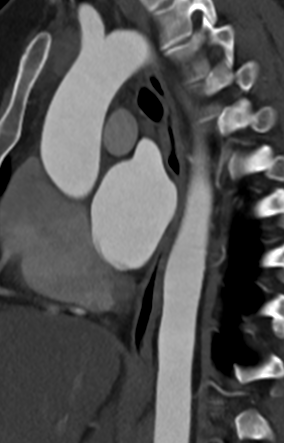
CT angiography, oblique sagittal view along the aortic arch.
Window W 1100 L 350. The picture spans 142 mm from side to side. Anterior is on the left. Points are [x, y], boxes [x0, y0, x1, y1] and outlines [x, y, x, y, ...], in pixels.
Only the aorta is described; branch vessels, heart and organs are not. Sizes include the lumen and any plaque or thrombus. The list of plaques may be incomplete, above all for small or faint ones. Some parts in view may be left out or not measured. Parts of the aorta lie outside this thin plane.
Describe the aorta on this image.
Aorta from the ascending part to the arch: outline [121, 31, 140, 35, 147, 44, 148, 54, 145, 60, 123, 79, 107, 103, 100, 127, 96, 176, 90, 188, 85, 194, 79, 196, 69, 194, 53, 180, 41, 153, 48, 111, 60, 85, 77, 61, 83, 48, 83, 42, 96, 35, 110, 35]
- finding: normal
- size: up to about 28 mm wide on this picture
Aorta from the descending thoracic part to the diaphragm: outline [197, 175, 200, 175, 202, 180, 203, 178, 208, 189, 208, 214, 200, 287, 194, 311, 189, 369, 187, 439, 186, 442, 156, 442, 160, 329, 164, 315, 165, 279, 169, 259, 186, 217, 191, 189, 196, 183]
- finding: unremarkable
- size: up to about 18 mm wide on this picture